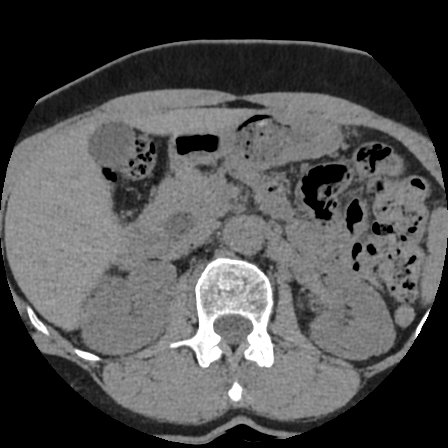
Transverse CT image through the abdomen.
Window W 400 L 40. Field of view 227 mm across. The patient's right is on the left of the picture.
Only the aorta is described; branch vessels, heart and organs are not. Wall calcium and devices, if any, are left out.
Aortic parts shown: abdominal aorta.
Summary:
Non-contrast CT. Attenuation in the aorta is near 50 HU. No aortic aneurysm.